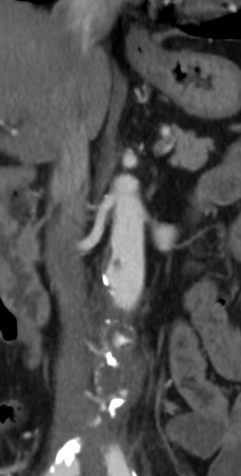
CT angiogram of the abdomen, coronal view.
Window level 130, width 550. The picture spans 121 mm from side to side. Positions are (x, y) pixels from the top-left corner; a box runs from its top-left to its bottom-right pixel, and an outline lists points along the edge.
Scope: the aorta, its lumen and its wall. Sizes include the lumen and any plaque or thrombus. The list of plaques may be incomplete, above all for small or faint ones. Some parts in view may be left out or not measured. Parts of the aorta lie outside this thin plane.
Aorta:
Abdominal aorta outline (123, 175) (129, 175) (136, 180) (135, 194) (140, 195) (140, 206) (146, 216) (142, 225) (143, 242) (141, 244) (143, 247) (108, 247) (113, 233) (115, 206) (110, 204) (111, 196) (106, 193) (112, 192) (114, 195) (117, 193): not aneurysmal, dissected or narrowed, only partly in this plane.
Abdominal aorta (61, 247)-(143, 439): stenosis, cut off-center by this plane. Patent lumen: outline (113, 248) (143, 249) (143, 285) (135, 303) (129, 309) (123, 309) (115, 304) (111, 295) (114, 290) (109, 286) (105, 273), about 250 HU. Non-calcified plaque or thrombus: (88, 432); (119, 320); (120, 378). Wall calcification: (105, 281); (111, 361); (115, 403).
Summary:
Stenosis of the abdominal aorta. Aortic wall calcification.